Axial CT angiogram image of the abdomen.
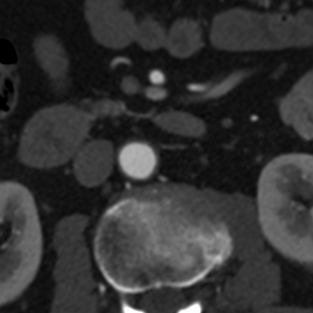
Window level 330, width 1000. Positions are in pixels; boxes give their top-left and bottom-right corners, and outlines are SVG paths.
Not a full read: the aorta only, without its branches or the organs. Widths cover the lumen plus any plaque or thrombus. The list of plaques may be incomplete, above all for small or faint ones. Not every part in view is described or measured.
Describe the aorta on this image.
Abdominal aorta x1=122 y1=144 x2=153 y2=175: single lumen, without aneurysm or stenosis.